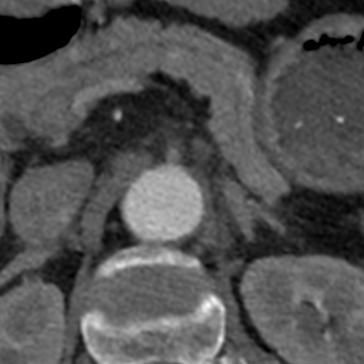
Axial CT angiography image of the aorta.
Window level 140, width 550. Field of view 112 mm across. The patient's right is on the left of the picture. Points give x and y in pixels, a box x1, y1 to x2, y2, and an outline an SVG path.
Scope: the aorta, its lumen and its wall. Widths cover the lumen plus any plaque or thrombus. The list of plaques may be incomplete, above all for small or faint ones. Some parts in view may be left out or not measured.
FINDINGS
Aorta outline M163 164L194 173L207 193V215L201 228L180 242L144 240L123 217V200L130 184L143 171H152Z: no aneurysm, dissection or stenosis, diameter about 25 mm. Patent lumen: near 230 HU.
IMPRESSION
No aneurysm, dissection or stenosis here.